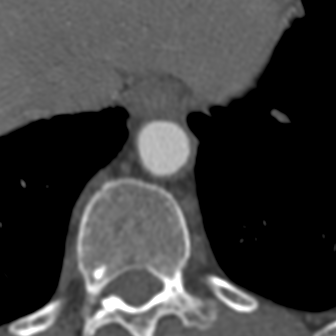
Transverse CT angiogram image through the aorta.
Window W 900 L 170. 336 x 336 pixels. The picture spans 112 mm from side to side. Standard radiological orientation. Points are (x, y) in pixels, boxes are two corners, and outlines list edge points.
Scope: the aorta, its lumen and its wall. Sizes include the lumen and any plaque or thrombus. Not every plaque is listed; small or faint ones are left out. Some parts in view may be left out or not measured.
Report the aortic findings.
Aorta (139, 120)-(190, 175): no aneurysm, dissection or stenosis, diameter about 18 mm.